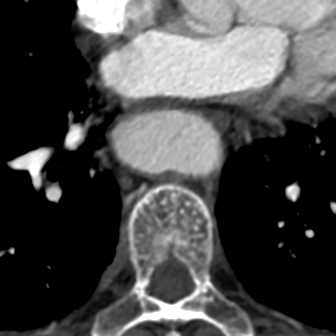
Axial CT angiography image of the chest.
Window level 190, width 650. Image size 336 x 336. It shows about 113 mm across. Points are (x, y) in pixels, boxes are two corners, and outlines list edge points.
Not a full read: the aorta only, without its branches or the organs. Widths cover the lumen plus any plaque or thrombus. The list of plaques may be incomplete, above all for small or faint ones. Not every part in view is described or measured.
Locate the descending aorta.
(113, 108)-(222, 175).
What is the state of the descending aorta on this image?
Not aneurysmal, dissected or narrowed.
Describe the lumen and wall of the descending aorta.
Contrast-filled lumen: near 320 HU.
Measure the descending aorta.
Short axis about 23 mm (oblique cut).